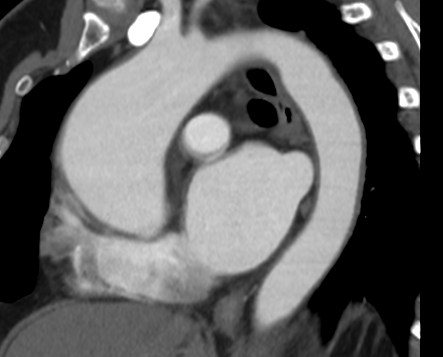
CT angiogram, oblique sagittal view along the aortic arch.
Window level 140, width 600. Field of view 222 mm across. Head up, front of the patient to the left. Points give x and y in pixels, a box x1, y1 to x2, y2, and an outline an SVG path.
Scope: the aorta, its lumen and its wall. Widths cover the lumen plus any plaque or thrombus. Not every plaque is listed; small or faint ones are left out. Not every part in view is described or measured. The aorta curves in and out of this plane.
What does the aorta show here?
Aorta from the ascending part to the arch outline M170 18L179 19L180 33L186 36L194 29L212 42L254 33L280 34L277 65L260 53L241 56L203 91L161 151L164 190H72L63 166L62 144L75 106L100 78L143 51L158 23Z: aneurysmal, greatest width here about 49 mm.
Descending aorta outline M282 35L314 51L325 63L333 80L339 86H345L362 126L365 157L361 201L350 234L296 305L268 325L260 322L257 315L264 282L309 225L321 187L320 156L315 136L304 111L284 84L278 66Z: not aneurysmal, dissected or narrowed, up to about 24 mm wide on this picture. Non-calcified wall material: (x=348, y=232); (x=357, y=201); (x=361, y=170).